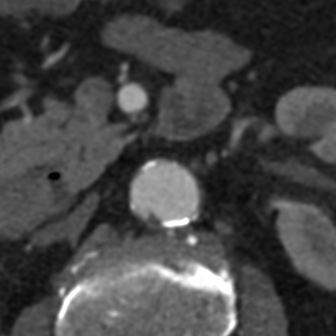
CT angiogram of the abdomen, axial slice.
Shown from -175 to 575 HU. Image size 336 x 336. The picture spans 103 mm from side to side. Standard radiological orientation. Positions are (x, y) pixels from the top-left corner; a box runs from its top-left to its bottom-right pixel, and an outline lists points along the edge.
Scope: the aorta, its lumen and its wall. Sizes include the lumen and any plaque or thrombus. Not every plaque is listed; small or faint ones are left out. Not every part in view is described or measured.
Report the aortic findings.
Abdominal aorta (132, 159)-(196, 228): not aneurysmal, dissected or narrowed, short axis about 18 mm (oblique cut). Patent lumen: outline (158, 164) (176, 166) (192, 177) (196, 206) (189, 213) (141, 213) (136, 208) (138, 201) (132, 199) (132, 186) (135, 181) (146, 179), near 280 HU. Wall calcification: (151, 164), along the right anterior wall; (184, 221), along the left posterior wall.